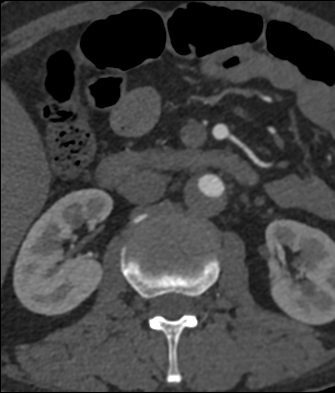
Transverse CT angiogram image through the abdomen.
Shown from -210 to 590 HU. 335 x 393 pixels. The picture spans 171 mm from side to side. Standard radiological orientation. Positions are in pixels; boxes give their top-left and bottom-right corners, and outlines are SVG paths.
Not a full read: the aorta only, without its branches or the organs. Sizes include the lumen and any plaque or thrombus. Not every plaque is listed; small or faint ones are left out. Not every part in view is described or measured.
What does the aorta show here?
Abdominal aorta: x1=185 y1=173 x2=227 y2=215
- finding: dissection, with two lumens
- size: measuring 22 by 22 mm
- true lumen: (x=211, y=185), on the left anterior side
- false lumen: (x=200, y=203), along the right posterior wall, near 60 HU